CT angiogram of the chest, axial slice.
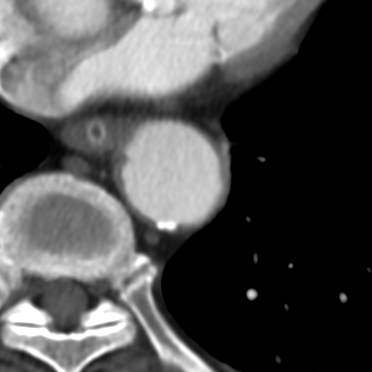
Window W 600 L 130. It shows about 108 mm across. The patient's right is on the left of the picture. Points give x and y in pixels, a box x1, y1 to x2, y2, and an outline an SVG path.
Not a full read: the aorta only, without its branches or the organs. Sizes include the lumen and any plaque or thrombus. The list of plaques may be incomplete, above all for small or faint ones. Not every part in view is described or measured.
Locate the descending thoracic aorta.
x1=116 y1=118 x2=219 y2=228.
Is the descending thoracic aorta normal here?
Mild dilatation; no dissection or stenosis.
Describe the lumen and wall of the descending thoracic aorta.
Patent lumen: about 290 HU. Non-calcified plaque or thrombus: outline M130 135L134 142L127 147L129 160L118 180L116 161Z, on the right side, near 80 HU. Calcified plaque: (x=170, y=225), on the posterior side.
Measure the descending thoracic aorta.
32 x 30 mm.